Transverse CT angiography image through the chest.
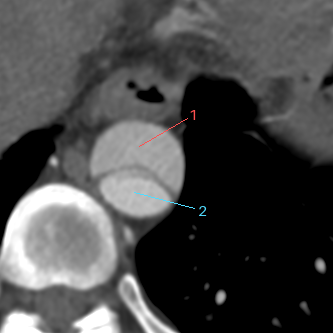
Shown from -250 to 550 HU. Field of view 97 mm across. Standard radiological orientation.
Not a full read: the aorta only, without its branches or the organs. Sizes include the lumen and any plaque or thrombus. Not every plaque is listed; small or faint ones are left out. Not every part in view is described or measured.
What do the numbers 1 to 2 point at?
1. False lumen of the descending aorta.
2. True lumen of the descending aorta.
Dissection of the descending aorta.